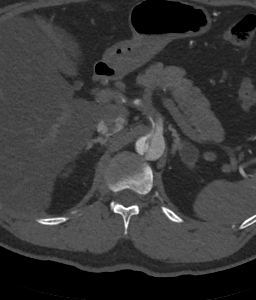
CT angiography of the aorta, axial slice.
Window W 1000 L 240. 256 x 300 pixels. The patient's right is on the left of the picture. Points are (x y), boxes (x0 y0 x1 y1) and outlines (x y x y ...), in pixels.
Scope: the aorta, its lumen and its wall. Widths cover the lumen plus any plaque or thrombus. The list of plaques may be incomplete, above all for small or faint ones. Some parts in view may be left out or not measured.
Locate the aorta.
Outline (153 128 162 130 164 148 160 156 157 158 146 159 143 154 136 151 136 142 140 137 148 134).
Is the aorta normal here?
Dissection.
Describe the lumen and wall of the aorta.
True lumen: outline (140 137 149 148 146 152 144 151 143 154 140 154 136 149 136 142), on the right side. False lumen: (157 146), on the left side, about 270 HU.